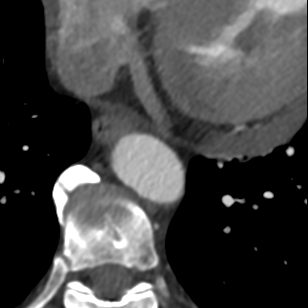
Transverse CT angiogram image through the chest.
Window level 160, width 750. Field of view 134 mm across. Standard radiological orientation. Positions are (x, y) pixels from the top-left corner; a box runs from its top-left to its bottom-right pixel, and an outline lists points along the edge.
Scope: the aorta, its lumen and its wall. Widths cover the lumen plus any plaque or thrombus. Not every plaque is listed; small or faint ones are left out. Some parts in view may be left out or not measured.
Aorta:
Descending thoracic aorta outline (132, 135) (153, 138) (172, 152) (181, 171) (181, 186) (173, 199) (159, 200) (144, 196) (119, 176) (116, 171) (116, 148) (125, 137): unremarkable, about 23 mm wide, cut at a slant. Patent lumen: about 310 HU.
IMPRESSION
Normal aorta here.